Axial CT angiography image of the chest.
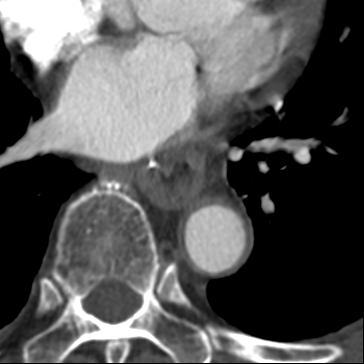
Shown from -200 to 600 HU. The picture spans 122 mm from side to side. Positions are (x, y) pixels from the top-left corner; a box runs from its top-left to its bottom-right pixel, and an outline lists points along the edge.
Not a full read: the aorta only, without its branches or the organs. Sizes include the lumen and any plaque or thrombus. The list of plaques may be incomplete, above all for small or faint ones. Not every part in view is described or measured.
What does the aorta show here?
Descending thoracic aorta (182, 204)-(245, 273): single lumen, without aneurysm or stenosis, measuring 23 by 21 mm.